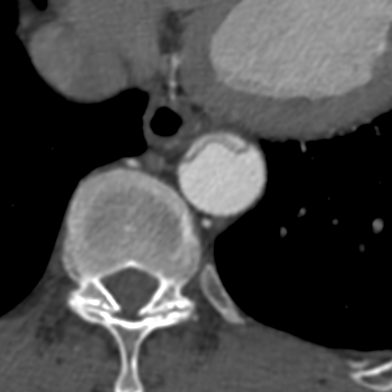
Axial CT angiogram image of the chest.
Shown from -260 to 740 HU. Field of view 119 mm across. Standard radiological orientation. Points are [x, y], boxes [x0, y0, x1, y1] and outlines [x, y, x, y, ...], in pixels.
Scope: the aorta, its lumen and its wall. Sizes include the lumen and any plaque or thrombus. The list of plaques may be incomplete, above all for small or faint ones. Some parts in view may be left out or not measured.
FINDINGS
Descending thoracic aorta outline [208, 135, 234, 135, 260, 155, 260, 191, 236, 213, 215, 215, 198, 209, 184, 195, 179, 183, 179, 167, 186, 153]: dissected, with a true and a false lumen, diameter about 25 mm. True lumen: outline [209, 135, 233, 135, 244, 141, 245, 146, 231, 149, 208, 145, 194, 153, 189, 150, 196, 141], along the anterior wall, about 320 HU. False lumen: [221, 181], about 490 HU.
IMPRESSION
Dissection of the descending thoracic aorta.